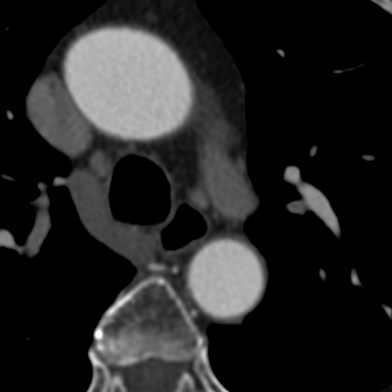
Transverse CT angiogram image through the chest.
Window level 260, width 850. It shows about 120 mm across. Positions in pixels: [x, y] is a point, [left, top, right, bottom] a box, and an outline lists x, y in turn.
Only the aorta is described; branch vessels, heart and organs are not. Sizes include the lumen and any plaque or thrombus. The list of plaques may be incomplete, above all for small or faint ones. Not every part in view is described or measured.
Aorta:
Ascending aorta [67, 29, 190, 137]: single lumen, without aneurysm or stenosis, about 32 mm wide, cut at a slant. Patent lumen: near 420 HU.
Descending thoracic aorta [189, 241, 260, 316]: no aneurysm, dissection or stenosis, 23 x 22 mm. Patent lumen: near 410 HU.
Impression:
No aneurysm, dissection or stenosis here.